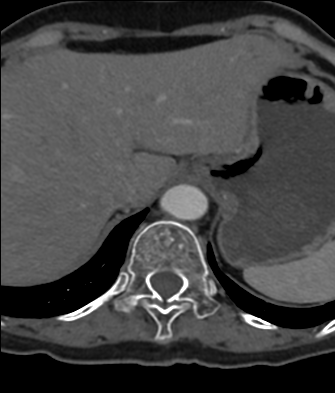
Axial CT angiogram image of the aorta.
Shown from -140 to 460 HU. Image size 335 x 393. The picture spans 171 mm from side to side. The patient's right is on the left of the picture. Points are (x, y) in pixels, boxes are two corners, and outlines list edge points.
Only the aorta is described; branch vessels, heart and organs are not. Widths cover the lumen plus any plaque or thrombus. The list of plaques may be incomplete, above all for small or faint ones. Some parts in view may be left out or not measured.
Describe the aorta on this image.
Aorta: outline (179, 185) (193, 186) (206, 198) (205, 211) (197, 218) (178, 218) (161, 206) (161, 199) (165, 193)
- finding: no aneurysm, dissection or stenosis
- size: short axis about 18 mm (oblique cut)
- patent lumen: near 230 HU